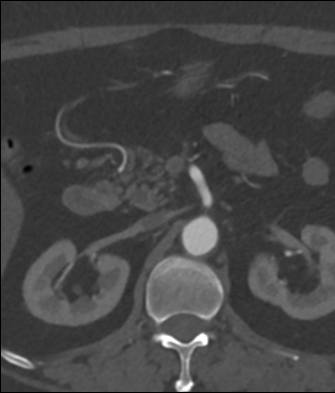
Transverse CT angiography image through the abdomen.
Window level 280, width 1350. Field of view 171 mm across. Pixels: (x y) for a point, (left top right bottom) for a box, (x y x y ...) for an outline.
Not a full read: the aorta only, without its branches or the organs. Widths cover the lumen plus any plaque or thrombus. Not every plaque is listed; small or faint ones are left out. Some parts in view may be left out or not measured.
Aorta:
Abdominal aorta (182 216 216 256): no aneurysm, dissection or stenosis, measuring 21 by 18 mm.
Conclusion:
No aneurysm, dissection or stenosis here.